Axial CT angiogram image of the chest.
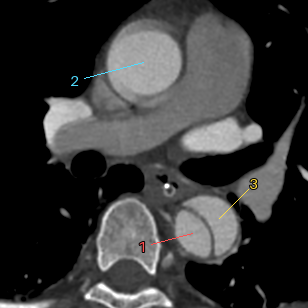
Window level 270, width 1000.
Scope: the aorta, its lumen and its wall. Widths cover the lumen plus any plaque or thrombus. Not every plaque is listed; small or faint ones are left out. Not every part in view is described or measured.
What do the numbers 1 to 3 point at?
1. True lumen of the descending thoracic aorta.
2. Patent lumen of the proximal ascending aorta.
3. False lumen of the descending thoracic aorta.
Dissection of the descending thoracic aorta. The ascending aorta is spared here and on the rest of the scan: Stanford type B.